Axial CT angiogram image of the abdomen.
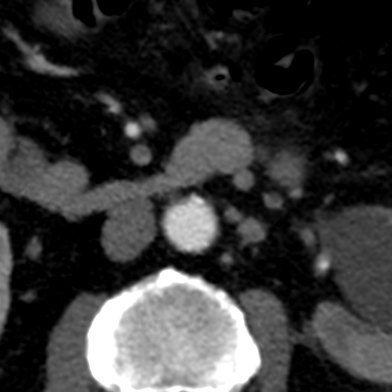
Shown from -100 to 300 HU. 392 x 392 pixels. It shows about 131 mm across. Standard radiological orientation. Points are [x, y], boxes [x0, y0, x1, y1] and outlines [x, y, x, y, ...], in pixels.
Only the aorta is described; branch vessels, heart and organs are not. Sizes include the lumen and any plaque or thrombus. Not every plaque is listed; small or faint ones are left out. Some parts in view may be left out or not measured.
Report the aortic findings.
[{"segment": "abdominal aorta", "location": "[163, 196, 216, 249]", "finding": "no aneurysm, dissection or stenosis", "size": "measuring 19 by 18 mm", "lumen": "[189, 226], near 210 HU", "non-calcified plaque or thrombus": "[182, 200], on the anterior side, about 70 HU"}]